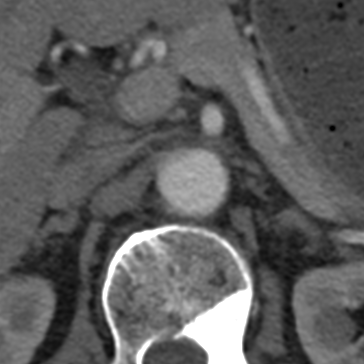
CT angiography of the abdomen, axial slice.
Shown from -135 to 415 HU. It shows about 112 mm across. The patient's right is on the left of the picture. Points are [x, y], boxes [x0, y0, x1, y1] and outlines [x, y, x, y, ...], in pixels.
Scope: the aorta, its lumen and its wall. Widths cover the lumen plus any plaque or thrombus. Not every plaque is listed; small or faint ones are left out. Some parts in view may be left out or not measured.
FINDINGS
Abdominal aorta [157, 148, 225, 215]: not aneurysmal, dissected or narrowed, 22 x 21 mm. Lumen: near 220 HU.
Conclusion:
No aneurysm, dissection or stenosis here.